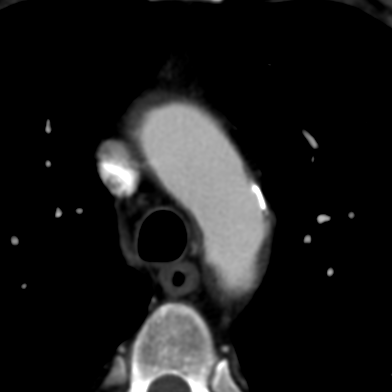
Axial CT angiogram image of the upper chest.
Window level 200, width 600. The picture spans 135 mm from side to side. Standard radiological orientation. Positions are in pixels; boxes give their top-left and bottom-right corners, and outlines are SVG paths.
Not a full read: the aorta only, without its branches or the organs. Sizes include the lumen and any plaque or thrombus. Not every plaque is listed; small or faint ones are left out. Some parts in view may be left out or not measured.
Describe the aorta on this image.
Aortic arch: outline M147 93L181 94L216 116L228 130L248 177L258 185L267 210V230L259 253L258 272L245 289H222L208 277L196 229L134 140L130 128L132 108Z
- finding: single lumen, without aneurysm or stenosis
- size: cut lengthwise, about 29 mm wide
- non-calcified plaque or thrombus: (x=148, y=102); (x=212, y=273)
- calcified plaque: (x=256, y=189)